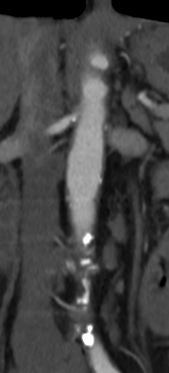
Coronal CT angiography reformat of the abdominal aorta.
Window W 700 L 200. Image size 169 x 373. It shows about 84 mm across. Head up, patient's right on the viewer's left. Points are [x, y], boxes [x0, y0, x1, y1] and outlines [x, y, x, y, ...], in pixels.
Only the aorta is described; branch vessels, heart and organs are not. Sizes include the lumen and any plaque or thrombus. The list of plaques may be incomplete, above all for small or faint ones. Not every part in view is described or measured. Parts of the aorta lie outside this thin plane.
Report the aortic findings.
Abdominal aorta outline [88, 78, 98, 78, 105, 89, 101, 99, 101, 122, 106, 128, 101, 132, 102, 180, 91, 199, 94, 210, 89, 231, 93, 237, 87, 247, 82, 247, 74, 212, 69, 205, 67, 177, 80, 123, 75, 116, 82, 114, 83, 84]: no aneurysm, dissection or stenosis, greatest width here about 16 mm. Calcified plaque: [86, 240].